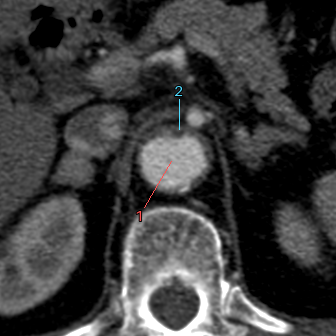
Axial CT angiography image of the abdomen.
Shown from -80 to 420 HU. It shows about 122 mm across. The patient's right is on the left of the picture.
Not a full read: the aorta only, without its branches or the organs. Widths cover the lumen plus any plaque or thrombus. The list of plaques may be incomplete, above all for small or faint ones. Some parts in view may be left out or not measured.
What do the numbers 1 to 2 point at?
1. Contrast-filled lumen of the abdominal aorta.
2. Non-calcified plaque or thrombus in the abdominal aorta.
No aneurysm, dissection or stenosis here. Atherosclerosis, with non-calcified plaque or thrombus.